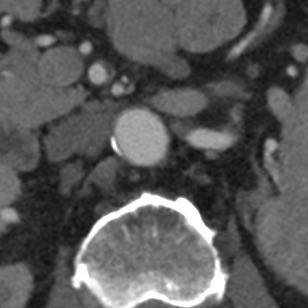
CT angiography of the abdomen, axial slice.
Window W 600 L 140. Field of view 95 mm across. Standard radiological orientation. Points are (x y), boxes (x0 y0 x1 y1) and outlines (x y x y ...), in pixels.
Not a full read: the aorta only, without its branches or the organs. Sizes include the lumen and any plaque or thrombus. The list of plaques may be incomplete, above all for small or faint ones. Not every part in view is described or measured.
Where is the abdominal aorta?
(111 108 166 165).
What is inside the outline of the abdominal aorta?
Lumen: about 220 HU. Wall calcification: (114 145), along the right wall.
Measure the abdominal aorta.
About 18 mm across.
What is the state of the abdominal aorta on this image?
Not aneurysmal, dissected or narrowed.